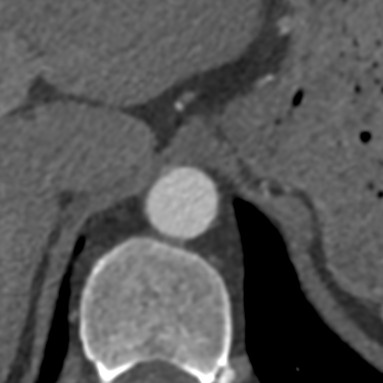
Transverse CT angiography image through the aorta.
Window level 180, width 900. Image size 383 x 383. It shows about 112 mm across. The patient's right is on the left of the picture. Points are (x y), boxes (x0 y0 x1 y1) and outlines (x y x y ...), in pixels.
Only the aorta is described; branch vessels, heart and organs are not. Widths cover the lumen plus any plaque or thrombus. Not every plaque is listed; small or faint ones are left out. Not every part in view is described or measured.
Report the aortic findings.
Aorta (147 167 215 235): no aneurysm, dissection or stenosis, diameter about 20 mm. Lumen: about 350 HU.